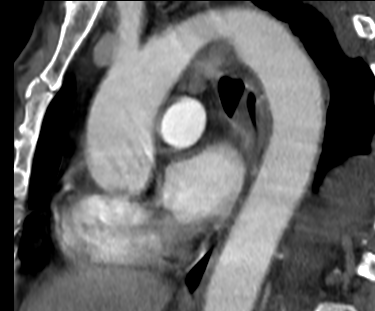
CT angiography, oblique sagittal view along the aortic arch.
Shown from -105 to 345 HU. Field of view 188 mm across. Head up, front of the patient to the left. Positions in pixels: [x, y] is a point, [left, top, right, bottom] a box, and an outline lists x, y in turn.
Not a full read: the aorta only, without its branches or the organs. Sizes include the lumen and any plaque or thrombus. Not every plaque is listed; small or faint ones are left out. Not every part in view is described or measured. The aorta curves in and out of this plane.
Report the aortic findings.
Aorta from the ascending part to the diaphragm outline [235, 8, 279, 23, 304, 53, 320, 85, 321, 129, 305, 191, 279, 236, 252, 309, 202, 310, 205, 283, 263, 163, 270, 109, 260, 78, 229, 39, 218, 37, 194, 53, 169, 87, 148, 141, 89, 139, 87, 126, 112, 55, 209, 10]: no dissection or stenosis seen; the true width is hard to judge on this cut, cut off-center by this plane. Non-calcified wall material: [269, 126].